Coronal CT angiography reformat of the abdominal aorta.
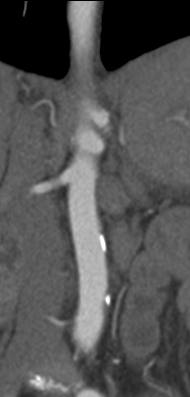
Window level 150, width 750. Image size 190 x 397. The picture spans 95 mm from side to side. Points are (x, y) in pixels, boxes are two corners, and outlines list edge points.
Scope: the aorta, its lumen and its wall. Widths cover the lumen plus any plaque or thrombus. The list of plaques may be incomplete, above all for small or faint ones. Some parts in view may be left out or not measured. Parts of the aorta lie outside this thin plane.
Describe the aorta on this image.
Aorta: (69, 1)-(96, 52)
- finding: not aneurysmal, dissected or narrowed
- size: only partly in this plane
Abdominal aorta: outline (83, 122) (90, 122) (99, 149) (93, 156) (97, 175) (94, 198) (99, 233) (106, 248) (105, 294) (110, 298) (102, 307) (101, 325) (91, 346) (82, 346) (75, 335) (80, 307) (80, 272) (68, 201) (70, 166) (79, 148) (73, 137)
- finding: single lumen, without aneurysm or stenosis
- size: greatest width here about 16 mm
- calcified plaque: (102, 242); (107, 299)